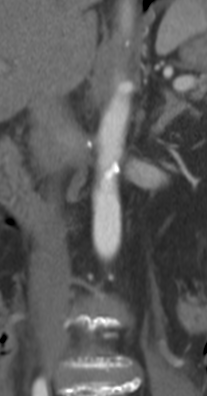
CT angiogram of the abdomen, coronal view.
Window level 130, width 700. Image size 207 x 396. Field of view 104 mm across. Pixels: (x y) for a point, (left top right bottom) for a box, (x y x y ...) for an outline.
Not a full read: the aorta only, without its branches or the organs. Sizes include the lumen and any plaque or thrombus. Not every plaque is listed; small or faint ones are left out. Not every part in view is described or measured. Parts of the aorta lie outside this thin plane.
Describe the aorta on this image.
Abdominal aorta outline (122 79 131 85 127 95 128 128 121 138 121 166 117 173 122 243 111 263 101 263 101 255 94 251 90 233 90 227 94 226 91 190 94 188 95 162 100 156 99 137 95 132 98 117 104 111 106 82): not aneurysmal, dissected or narrowed, only partly in this plane. Contrast-filled lumen: (107 213), near 290 HU. Non-calcified plaque or thrombus: (97 177); outline (107 82 115 82 116 85 113 98 108 107 104 108 104 90). Calcified plaque: (116 169).